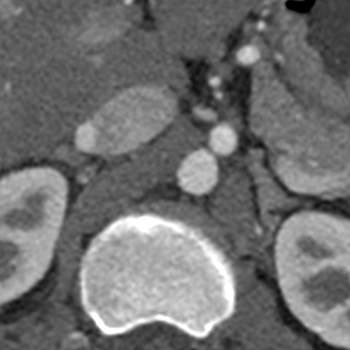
CT angiogram of the aorta, axial slice.
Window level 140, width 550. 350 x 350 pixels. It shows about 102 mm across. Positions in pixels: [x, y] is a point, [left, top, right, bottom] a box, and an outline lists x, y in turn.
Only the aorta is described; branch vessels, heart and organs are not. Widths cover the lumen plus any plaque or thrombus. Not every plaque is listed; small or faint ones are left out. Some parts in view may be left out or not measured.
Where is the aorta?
Outline [193, 153, 207, 153, 212, 158, 214, 182, 205, 191, 190, 191, 181, 184, 183, 163].
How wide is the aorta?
Measuring 12 by 10 mm.
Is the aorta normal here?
Not aneurysmal, dissected or narrowed.
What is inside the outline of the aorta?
Lumen: about 260 HU.